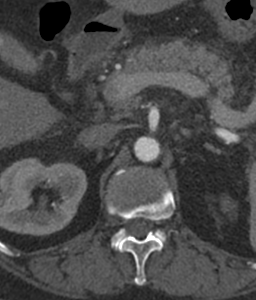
CT angiogram of the abdomen, axial slice.
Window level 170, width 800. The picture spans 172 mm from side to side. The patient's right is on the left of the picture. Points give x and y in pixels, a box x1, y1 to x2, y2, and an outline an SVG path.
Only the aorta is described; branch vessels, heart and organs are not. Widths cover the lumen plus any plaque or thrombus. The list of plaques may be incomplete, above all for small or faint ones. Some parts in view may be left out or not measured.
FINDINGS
Abdominal aorta x1=135 y1=137 x2=158 y2=160: not aneurysmal, dissected or narrowed, measuring 17 by 16 mm.
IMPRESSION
No aneurysm, dissection or stenosis here.